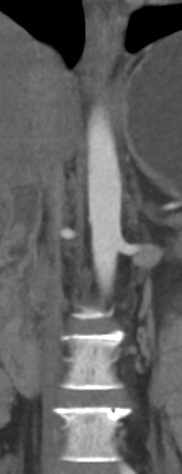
CT angiography of the abdomen, coronal view.
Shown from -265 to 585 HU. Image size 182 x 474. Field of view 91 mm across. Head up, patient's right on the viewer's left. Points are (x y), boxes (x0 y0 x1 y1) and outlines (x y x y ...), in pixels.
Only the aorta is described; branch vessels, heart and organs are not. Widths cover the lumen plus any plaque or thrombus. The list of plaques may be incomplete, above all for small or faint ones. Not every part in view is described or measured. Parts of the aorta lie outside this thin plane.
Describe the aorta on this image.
Abdominal aorta: outline (95 114 101 114 111 135 119 170 119 229 121 238 127 246 116 252 109 286 103 286 98 275 93 251 93 226 89 219 89 133 93 123 91 119)
- finding: normal
- size: greatest width here about 16 mm